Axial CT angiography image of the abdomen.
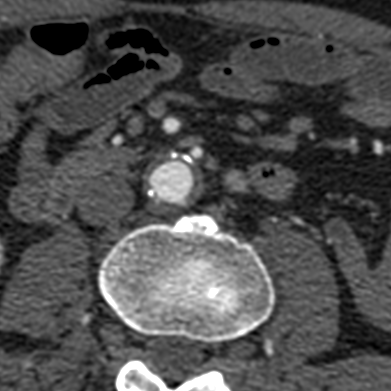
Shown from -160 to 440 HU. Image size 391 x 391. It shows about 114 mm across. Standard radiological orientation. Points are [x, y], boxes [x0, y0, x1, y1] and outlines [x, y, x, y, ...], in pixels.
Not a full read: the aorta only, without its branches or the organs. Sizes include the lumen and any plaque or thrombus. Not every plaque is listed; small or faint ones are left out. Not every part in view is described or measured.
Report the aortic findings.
[{"segment": "abdominal aorta", "location": "outline [174, 155, 185, 155, 191, 161, 191, 186, 181, 200, 156, 203, 150, 197, 150, 177]", "finding": "single lumen, without aneurysm or stenosis", "size": "short axis about 11 mm (oblique cut)", "wall calcification": "[150, 193], along the right posterior wall; [174, 155], along the anterior wall; [187, 158], on the left anterior side"}]